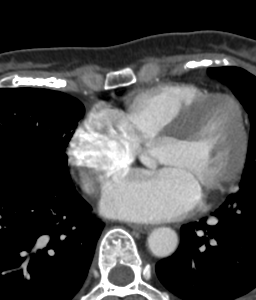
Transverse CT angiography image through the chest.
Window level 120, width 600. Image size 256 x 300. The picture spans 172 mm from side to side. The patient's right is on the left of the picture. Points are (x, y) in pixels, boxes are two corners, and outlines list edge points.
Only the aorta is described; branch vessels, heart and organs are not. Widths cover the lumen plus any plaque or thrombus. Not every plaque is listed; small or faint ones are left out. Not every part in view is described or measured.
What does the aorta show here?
Descending thoracic aorta: (148, 227)-(176, 256)
- finding: unremarkable
- size: diameter about 20 mm
- contrast-filled lumen: near 260 HU